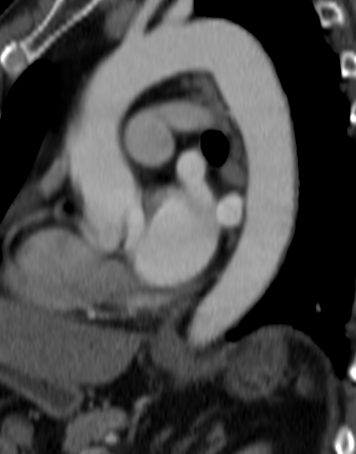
Oblique sagittal (candy-cane) CT angiogram reformat of the thoracic aorta.
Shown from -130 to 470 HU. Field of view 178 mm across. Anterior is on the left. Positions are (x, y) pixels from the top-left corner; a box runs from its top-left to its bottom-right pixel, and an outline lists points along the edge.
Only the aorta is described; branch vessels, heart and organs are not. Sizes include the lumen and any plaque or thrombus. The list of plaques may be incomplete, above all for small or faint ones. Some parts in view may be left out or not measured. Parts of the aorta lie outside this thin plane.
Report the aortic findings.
Aorta from the ascending part to the descending thoracic part: (69, 22)-(297, 341)
- finding: no aneurysm, dissection or stenosis
- size: up to about 26 mm wide on this picture
- non-calcified wall material: (292, 133); (292, 146)